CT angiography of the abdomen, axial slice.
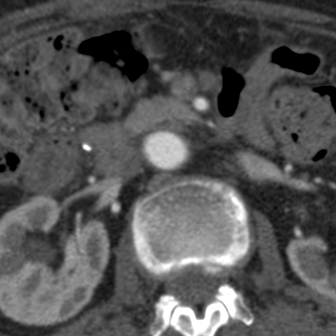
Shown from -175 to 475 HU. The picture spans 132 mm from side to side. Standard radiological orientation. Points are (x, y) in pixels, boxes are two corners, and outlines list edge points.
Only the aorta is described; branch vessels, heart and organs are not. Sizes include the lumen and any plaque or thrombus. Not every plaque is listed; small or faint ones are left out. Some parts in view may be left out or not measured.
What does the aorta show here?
Abdominal aorta: (145, 132)-(185, 168)
- finding: not aneurysmal, dissected or narrowed
- size: 17 x 14 mm
- lumen: near 330 HU